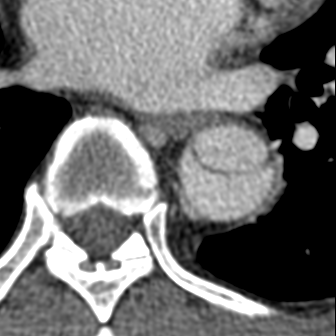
CT angiogram of the chest, axial slice.
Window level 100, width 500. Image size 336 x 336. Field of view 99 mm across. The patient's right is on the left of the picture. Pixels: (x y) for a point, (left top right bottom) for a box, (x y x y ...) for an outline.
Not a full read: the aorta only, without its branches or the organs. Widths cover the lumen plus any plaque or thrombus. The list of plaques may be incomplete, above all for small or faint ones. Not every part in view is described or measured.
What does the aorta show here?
Descending aorta outline (221 125 250 131 263 148 265 162 272 171 269 189 260 203 235 219 189 214 180 194 184 152 201 131): dissection, with two lumens, measuring 29 by 27 mm. True lumen: outline (228 125 250 131 263 148 265 159 235 173 210 167 198 155 196 136 205 129), on the anterior side. False lumen: outline (185 154 191 154 203 170 226 177 259 163 264 170 272 171 269 189 252 210 228 219 212 219 193 209 184 193 180 170), on the posterior side, near 200 HU.